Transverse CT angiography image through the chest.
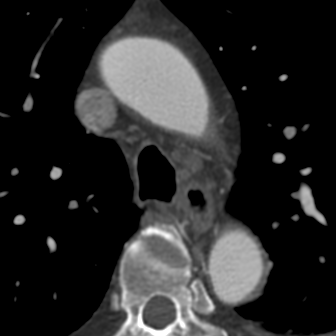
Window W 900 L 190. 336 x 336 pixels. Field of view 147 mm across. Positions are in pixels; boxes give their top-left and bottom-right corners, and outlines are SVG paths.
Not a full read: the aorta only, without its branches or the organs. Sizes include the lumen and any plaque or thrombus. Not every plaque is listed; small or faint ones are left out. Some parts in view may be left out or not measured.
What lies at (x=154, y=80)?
Patent lumen of the ascending aorta.
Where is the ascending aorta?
x1=103 y1=38 x2=206 y2=132.
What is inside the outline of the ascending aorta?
Patent lumen: near 340 HU.
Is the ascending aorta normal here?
Not aneurysmal, dissected or narrowed.
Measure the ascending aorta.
Seen along its length, about 31 mm in width.
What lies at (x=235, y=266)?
Patent lumen of the descending aorta.
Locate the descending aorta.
x1=210 y1=233 x2=261 y2=300.
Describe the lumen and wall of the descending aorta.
Patent lumen: near 350 HU.
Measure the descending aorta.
Short axis about 22 mm (oblique cut).
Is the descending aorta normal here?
Not aneurysmal, dissected or narrowed.